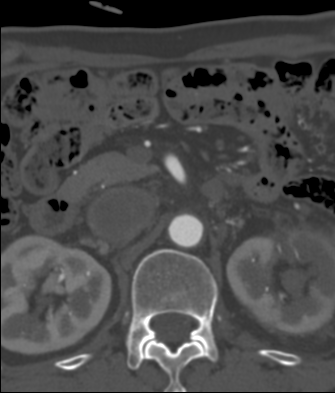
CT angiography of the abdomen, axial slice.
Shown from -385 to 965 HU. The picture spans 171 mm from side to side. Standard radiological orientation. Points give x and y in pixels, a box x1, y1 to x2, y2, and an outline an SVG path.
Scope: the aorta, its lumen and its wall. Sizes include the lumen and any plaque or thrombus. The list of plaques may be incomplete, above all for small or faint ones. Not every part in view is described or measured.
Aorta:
Abdominal aorta x1=169 y1=215 x2=202 y2=247: not aneurysmal, dissected or narrowed, measuring 18 by 17 mm. Contrast-filled lumen: about 600 HU.
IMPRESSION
No aneurysm, dissection or stenosis here.